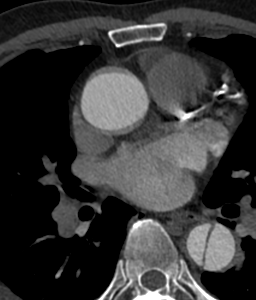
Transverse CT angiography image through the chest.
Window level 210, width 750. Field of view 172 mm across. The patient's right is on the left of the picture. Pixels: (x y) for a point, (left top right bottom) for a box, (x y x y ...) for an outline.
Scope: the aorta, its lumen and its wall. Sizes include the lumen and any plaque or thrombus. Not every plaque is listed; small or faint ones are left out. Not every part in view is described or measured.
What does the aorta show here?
Proximal ascending aorta (82 73 147 129): wider than usual, about 42 mm across.
Descending aorta (187 224 234 270): dissection, with two lumens, measuring 33 by 30 mm. True lumen: (194 247), on the right side, about 320 HU. False lumen: (220 249), along the left wall, near 310 HU.
The ascending aorta is spared here and on the rest of the scan: Stanford type B.